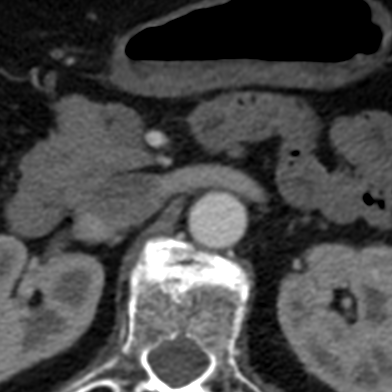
Transverse CT angiography image through the abdomen.
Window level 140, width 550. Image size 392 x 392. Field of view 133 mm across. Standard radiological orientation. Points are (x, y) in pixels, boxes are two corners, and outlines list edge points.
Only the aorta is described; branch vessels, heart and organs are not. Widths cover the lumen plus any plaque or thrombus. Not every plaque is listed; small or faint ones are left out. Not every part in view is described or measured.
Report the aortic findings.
Abdominal aorta (191, 194)-(243, 246): unremarkable, diameter about 18 mm.